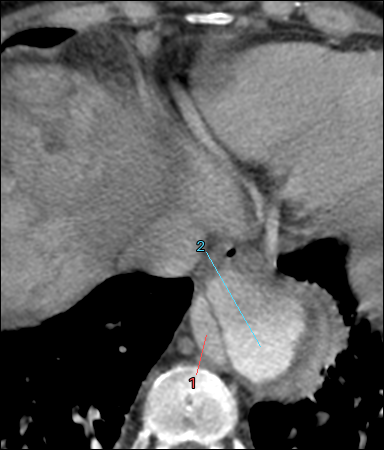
Axial CT angiography image of the chest.
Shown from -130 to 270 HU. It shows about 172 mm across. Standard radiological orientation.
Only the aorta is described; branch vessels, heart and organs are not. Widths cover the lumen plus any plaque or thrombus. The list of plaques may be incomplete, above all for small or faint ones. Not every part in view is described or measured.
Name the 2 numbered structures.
1. True lumen of the descending thoracic aorta.
2. False lumen of the descending thoracic aorta.
Aneurysm with dissection of the descending thoracic aorta.